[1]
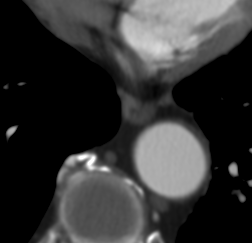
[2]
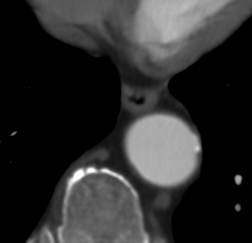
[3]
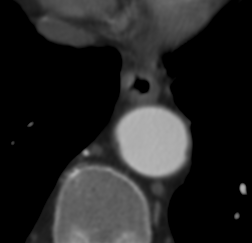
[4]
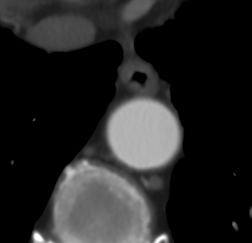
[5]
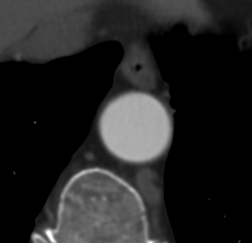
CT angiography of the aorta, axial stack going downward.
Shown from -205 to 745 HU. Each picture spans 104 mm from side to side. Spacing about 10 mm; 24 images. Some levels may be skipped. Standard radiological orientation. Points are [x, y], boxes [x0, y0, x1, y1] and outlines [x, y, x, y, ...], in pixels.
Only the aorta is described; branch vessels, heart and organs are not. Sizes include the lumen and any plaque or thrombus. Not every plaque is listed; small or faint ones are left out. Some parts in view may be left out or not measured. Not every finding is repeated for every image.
Image 5. Descending aorta [98, 91, 171, 162]: not aneurysmal, dissected or narrowed, measuring 30 by 30 mm.
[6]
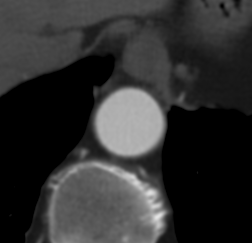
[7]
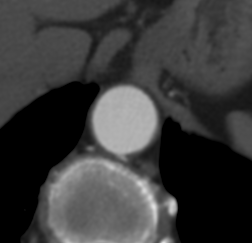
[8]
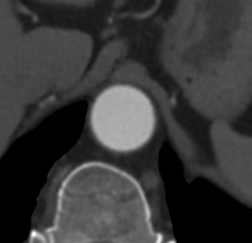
Image 6. Aorta [93, 86, 164, 157]: single lumen, without aneurysm or stenosis, diameter about 29 mm.
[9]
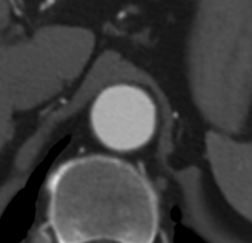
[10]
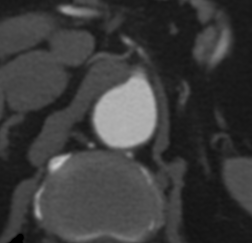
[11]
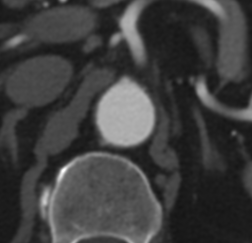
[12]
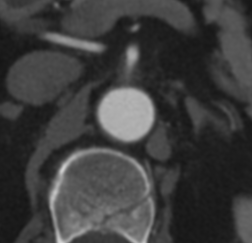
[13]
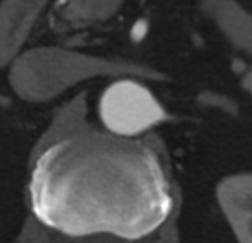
Image 11. Aorta [95, 83, 154, 146]: mild dilatation, 27 x 25 mm.
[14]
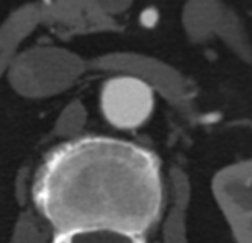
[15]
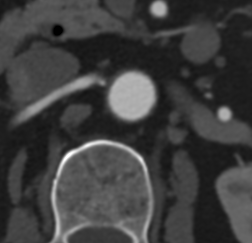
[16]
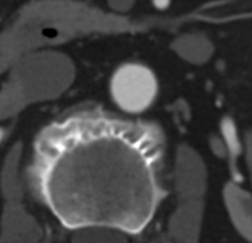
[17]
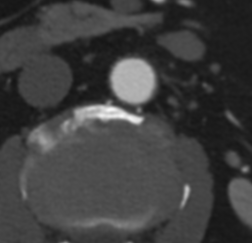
Image 15. Abdominal aorta [108, 70, 156, 121]: not aneurysmal, dissected or narrowed, 22 x 20 mm.
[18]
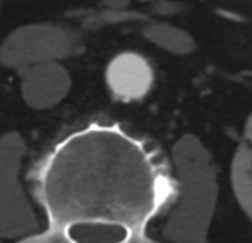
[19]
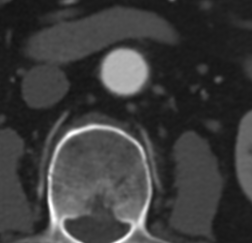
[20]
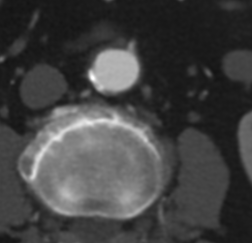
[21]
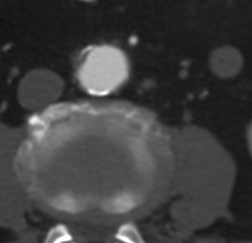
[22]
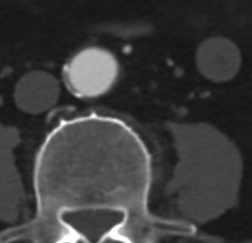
Image 18. Abdominal aorta [105, 52, 153, 102]: not aneurysmal, dissected or narrowed, measuring 21 by 20 mm.
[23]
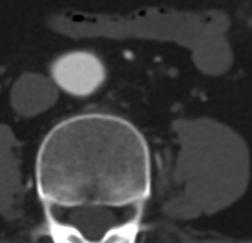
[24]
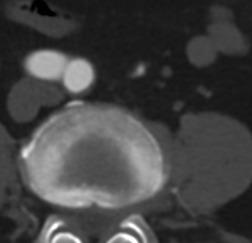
Image 23. Abdominal aorta [51, 51, 104, 95]: single lumen, without aneurysm or stenosis, 22 x 18 mm.
Summary:
Mild dilatation of the descending aorta, seen from images 1 to 11. No dissection or stenosis on these images. Atherosclerosis, with aortic wall calcification.